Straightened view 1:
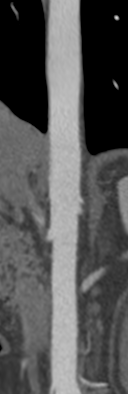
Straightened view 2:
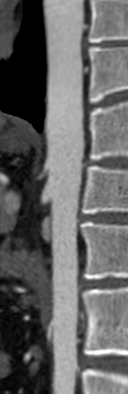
Straightened (curved planar) CT angiography reformats of the aorta in two planes at right angles.
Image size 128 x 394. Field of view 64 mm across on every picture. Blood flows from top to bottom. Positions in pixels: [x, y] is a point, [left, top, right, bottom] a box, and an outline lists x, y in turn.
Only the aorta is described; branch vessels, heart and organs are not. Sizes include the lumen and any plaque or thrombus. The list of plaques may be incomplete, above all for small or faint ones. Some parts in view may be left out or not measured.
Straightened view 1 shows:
Aorta from the descending thoracic part to the abdominal part [47, 0, 80, 393]: normal, greatest width here about 16 mm.
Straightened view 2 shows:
Aorta from the descending thoracic part to the abdominal part [44, 0, 83, 393]: unremarkable, up to about 18 mm wide on this picture.
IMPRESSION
Normal aorta here.